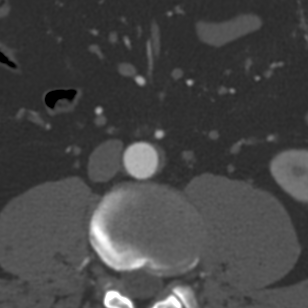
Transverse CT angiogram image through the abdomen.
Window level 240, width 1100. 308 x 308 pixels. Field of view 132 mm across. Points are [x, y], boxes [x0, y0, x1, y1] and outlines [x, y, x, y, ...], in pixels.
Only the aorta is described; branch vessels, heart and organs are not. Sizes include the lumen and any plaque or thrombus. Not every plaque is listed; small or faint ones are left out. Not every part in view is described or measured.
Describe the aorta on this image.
Abdominal aorta: outline [135, 143, 145, 143, 156, 153, 156, 167, 148, 176, 132, 175, 124, 164, 124, 154]
- finding: not aneurysmal, dissected or narrowed
- size: about 14 mm across